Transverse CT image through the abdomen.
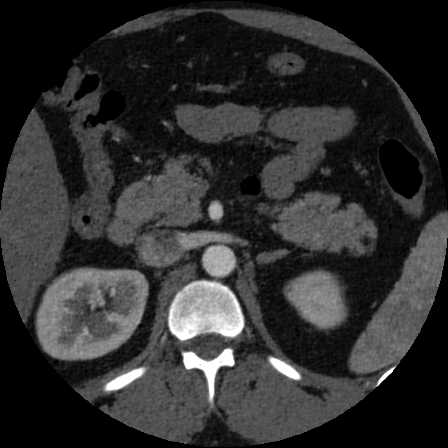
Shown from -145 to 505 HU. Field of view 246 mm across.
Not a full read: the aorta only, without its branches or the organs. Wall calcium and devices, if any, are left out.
In view: abdominal aorta.
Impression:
Contrast-enhanced, arterial phase. The aortic blood measures about 290 HU. Normal aorta.